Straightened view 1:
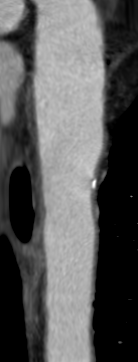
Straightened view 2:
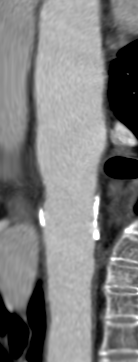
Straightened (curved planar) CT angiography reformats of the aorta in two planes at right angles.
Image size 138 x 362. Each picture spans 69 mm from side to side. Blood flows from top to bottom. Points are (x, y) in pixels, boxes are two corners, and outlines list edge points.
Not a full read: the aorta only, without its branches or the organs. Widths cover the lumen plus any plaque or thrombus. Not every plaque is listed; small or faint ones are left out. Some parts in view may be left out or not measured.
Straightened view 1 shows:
Aorta from the ascending part to the descending thoracic part outline (33, 0) (87, 0) (101, 40) (101, 147) (89, 195) (94, 234) (90, 361) (48, 361) (47, 357) (45, 231) (49, 210) (35, 91) (42, 10): not aneurysmal, dissected or narrowed, up to about 33 mm wide on this picture. Wall calcification: (93, 183).
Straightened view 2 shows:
Aorta from the ascending part to the descending thoracic part outline (49, 0) (95, 0) (100, 5) (96, 15) (99, 18) (103, 77) (100, 115) (105, 138) (94, 173) (99, 197) (99, 238) (93, 242) (91, 252) (90, 361) (48, 361) (52, 312) (48, 296) (45, 230) (39, 219) (48, 191) (38, 161) (40, 121) (36, 73) (41, 12): single lumen, without aneurysm or stenosis, greatest width here about 33 mm. Wall calcification: (42, 220); (96, 235).
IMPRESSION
No aneurysm, dissection or stenosis here. Atherosclerosis, with calcified plaque.